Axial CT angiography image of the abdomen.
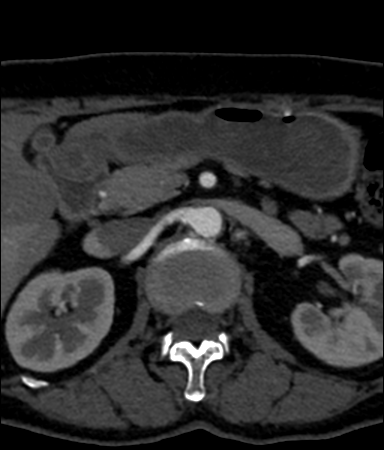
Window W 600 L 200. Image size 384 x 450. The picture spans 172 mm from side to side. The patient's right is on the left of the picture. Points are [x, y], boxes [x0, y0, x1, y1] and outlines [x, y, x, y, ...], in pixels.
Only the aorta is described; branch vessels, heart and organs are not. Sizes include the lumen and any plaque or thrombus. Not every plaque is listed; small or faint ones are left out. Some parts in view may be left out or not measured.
Findings:
Abdominal aorta outline [198, 209, 214, 209, 218, 213, 219, 227, 214, 234, 202, 234, 188, 221, 188, 213]: single lumen, without aneurysm or stenosis, short axis about 12 mm (oblique cut).
Conclusion:
No aneurysm, dissection or stenosis here.